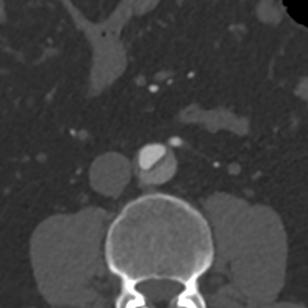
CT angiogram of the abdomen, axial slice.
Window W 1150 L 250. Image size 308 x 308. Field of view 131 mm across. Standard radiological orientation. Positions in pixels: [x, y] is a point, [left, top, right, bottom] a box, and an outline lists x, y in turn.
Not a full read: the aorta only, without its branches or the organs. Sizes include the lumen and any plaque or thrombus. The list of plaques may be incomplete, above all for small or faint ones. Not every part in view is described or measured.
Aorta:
Abdominal aorta [138, 144, 172, 182]: dissection, 17 x 14 mm. True lumen: [147, 157], along the right anterior wall. False lumen: [164, 170], along the left posterior wall, about 200 HU.
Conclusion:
Dissection of the abdominal aorta.